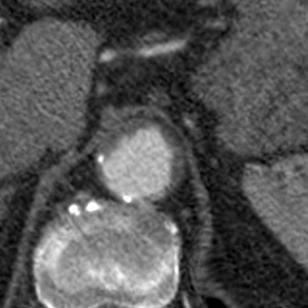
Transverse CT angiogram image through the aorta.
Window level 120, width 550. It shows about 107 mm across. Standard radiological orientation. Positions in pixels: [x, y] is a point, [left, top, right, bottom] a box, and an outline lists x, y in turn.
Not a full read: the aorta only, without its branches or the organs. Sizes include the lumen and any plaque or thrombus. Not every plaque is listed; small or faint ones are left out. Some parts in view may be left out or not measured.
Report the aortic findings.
Aorta [96, 122, 183, 202]: wider than usual, diameter about 29 mm. Patent lumen: [138, 167]. Non-calcified wall material: [175, 163], on the left side.